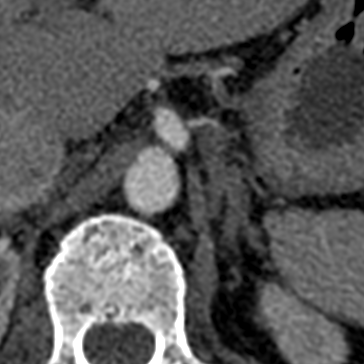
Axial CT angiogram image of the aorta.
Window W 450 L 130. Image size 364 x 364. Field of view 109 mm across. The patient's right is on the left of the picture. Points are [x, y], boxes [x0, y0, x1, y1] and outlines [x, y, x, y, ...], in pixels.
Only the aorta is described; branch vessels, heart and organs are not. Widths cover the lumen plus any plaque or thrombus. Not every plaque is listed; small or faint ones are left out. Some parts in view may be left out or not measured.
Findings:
Aorta outline [149, 148, 159, 148, 167, 154, 175, 171, 175, 195, 161, 209, 136, 207, 126, 191, 126, 175]: normal, about 15 mm wide, cut at a slant. Patent lumen: about 200 HU.
IMPRESSION
Normal aorta here.